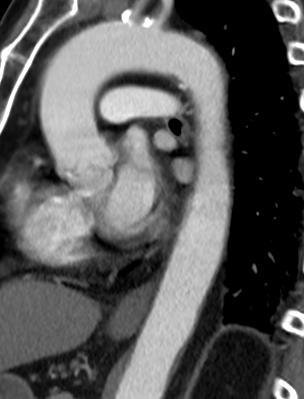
Oblique sagittal (candy-cane) CT angiogram reformat of the thoracic aorta.
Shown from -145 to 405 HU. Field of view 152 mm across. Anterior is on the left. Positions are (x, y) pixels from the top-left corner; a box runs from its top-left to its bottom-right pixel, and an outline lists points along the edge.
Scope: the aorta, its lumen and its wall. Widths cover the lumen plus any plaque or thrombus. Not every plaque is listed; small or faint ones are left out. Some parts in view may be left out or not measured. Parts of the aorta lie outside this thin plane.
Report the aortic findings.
Aorta from the ascending part to the diaphragm (41, 22)-(232, 398): not aneurysmal, dissected or narrowed, up to about 26 mm wide on this picture. Non-calcified wall material: outline (182, 345) (185, 350) (181, 354) (178, 367) (174, 369) (172, 381) (166, 386) (168, 371) (175, 354); outline (182, 87) (191, 89) (194, 97) (185, 96) (180, 90); outline (212, 52) (222, 57) (221, 61) (228, 72) (231, 91) (230, 101) (226, 104) (229, 107) (227, 113) (222, 113) (220, 110) (220, 70) (211, 55). Calcified plaque: (147, 22).